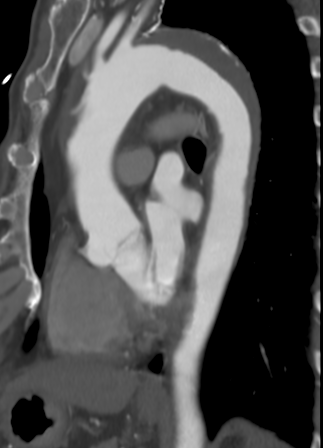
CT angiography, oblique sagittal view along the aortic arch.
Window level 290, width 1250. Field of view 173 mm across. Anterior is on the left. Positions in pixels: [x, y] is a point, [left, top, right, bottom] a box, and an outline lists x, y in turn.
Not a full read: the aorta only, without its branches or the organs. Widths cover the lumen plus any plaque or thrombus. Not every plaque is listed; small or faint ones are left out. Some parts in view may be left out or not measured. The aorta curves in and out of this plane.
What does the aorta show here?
Ascending aorta [68, 140, 143, 235]: no dissection or stenosis seen; the true width is hard to judge on this cut, cut off-center by this plane.
Aorta from the ascending part to the descending thoracic part outline [158, 28, 209, 35, 236, 56, 252, 82, 260, 148, 241, 211, 206, 207, 219, 148, 217, 124, 196, 97, 173, 93, 168, 86, 136, 108, 117, 143, 62, 150, 58, 138, 68, 101, 63, 96, 72, 75, 112, 47, 141, 42]: non-enhancing thickening of the wall, greatest width here about 36 mm. Patent lumen: outline [127, 40, 134, 47, 163, 45, 191, 54, 240, 96, 251, 140, 243, 209, 210, 210, 221, 148, 216, 117, 196, 97, 168, 86, 159, 86, 140, 103, 115, 142, 68, 150, 80, 113, 75, 110, 88, 84, 85, 74], about 620 HU. Wall thickening: [76, 92]; [195, 44]; [209, 198].
Aorta from the descending thoracic part to the diaphragm outline [231, 210, 243, 210, 245, 227, 198, 362, 195, 414, 201, 447, 176, 447, 169, 344, 179, 316, 188, 315, 193, 305, 199, 236, 205, 232, 200, 229, 209, 212]: no aneurysm, dissection or stenosis, only partly in this plane. Non-calcified plaque or thrombus: outline [180, 315, 188, 316, 188, 320, 181, 331, 181, 340, 172, 351, 173, 346, 170, 342, 173, 340, 172, 334]; outline [197, 370, 200, 371, 200, 380, 198, 383, 198, 401, 196, 402, 193, 399, 195, 388, 193, 381, 196, 379]; [201, 355].